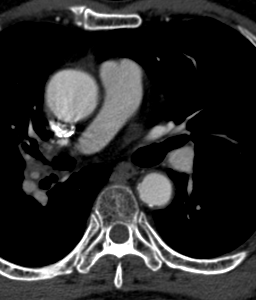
CT angiography of the chest, axial slice.
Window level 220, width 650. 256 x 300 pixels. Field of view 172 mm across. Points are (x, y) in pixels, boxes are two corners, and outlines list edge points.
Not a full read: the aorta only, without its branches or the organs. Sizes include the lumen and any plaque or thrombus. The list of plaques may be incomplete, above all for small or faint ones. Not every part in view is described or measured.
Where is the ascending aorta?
Outline (63, 70) (75, 70) (87, 74) (94, 81) (97, 88) (96, 104) (94, 108) (87, 115) (79, 119) (71, 119) (68, 117) (58, 118) (47, 104) (47, 87) (52, 77).
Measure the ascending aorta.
Diameter about 34 mm.
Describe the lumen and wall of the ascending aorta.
Lumen: about 330 HU.
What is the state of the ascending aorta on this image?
Not aneurysmal, dissected or narrowed.
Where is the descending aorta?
Outline (149, 171) (161, 172) (173, 186) (171, 200) (164, 207) (148, 209) (136, 196) (135, 186) (139, 178).
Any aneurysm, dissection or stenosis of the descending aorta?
Single lumen, without aneurysm or stenosis.
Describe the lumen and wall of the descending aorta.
Lumen: outline (151, 173) (162, 175) (169, 181) (171, 189) (170, 195) (164, 204) (157, 205) (147, 203) (140, 197) (138, 190) (141, 183) (144, 178), about 320 HU.
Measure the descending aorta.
About 26 mm across.